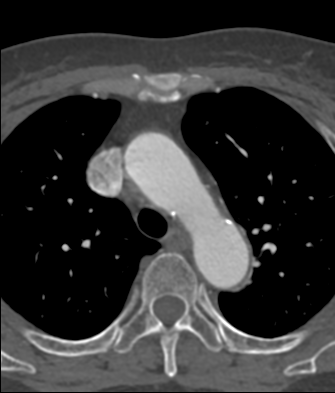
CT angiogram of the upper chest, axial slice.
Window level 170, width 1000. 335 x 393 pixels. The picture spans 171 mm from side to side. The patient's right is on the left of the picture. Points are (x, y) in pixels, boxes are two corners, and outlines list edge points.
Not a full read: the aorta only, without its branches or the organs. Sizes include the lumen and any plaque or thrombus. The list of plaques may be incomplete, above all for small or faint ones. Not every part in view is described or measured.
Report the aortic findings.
Aortic arch: outline (143, 134) (160, 134) (172, 140) (189, 160) (199, 182) (205, 188) (218, 213) (235, 223) (235, 230) (248, 250) (248, 263) (244, 275) (234, 285) (216, 286) (204, 276) (195, 261) (193, 236) (183, 221) (155, 205) (127, 174) (124, 167) (124, 154) (128, 145)
- finding: single lumen, without aneurysm or stenosis
- size: cut lengthwise, about 29 mm wide
- calcified plaque: (173, 213); (228, 221)